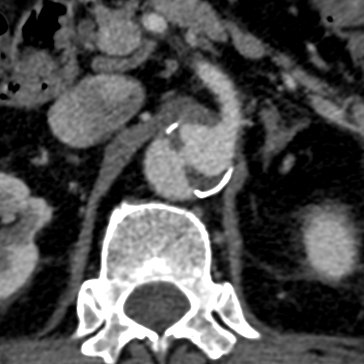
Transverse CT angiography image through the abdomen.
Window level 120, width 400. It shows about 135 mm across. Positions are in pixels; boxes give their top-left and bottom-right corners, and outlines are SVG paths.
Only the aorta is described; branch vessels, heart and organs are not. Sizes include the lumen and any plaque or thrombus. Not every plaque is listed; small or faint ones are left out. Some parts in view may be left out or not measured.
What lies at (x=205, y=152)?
False lumen of the abdominal aorta.
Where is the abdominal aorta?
Outline M175 120L212 127L223 144L232 151L233 171L228 182L215 193L197 200L164 196L146 175V154L151 144Z.
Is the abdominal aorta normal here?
Dissected, with a true and a false lumen.
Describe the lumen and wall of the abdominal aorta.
True lumen: outline M158 139L168 140V147L185 162L183 169L191 188L190 196H164L146 175V154Z, along the right wall. False lumen: (x=205, y=152), on the left anterior side, near 190 HU. Non-calcified wall material: (x=174, y=141), on the right anterior side; (x=199, y=180), on the left posterior side. Calcified plaque: (x=173, y=126), along the right anterior wall; (x=201, y=194), along the left posterior wall.
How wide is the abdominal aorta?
32 x 29 mm.